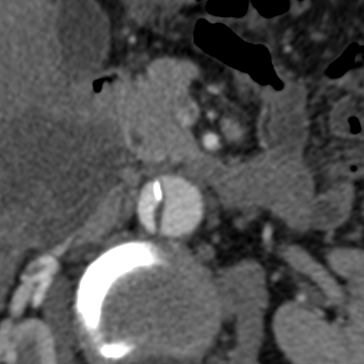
CT angiography of the abdomen, axial slice.
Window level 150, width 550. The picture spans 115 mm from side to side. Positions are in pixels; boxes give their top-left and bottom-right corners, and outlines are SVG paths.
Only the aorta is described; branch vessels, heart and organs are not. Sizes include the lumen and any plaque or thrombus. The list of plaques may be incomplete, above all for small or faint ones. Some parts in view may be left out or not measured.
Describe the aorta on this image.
[{"segment": "abdominal aorta", "location": "x1=139 y1=177 x2=200 y2=234", "finding": "dissection, with two lumens", "size": "about 19 mm across", "true lumen": "outline M145 187L149 188L147 198L151 204L144 210L148 218H153L154 230L139 217V199Z, on the right side", "false lumen": "outline M163 177H180L200 195V218L186 232L165 234L161 230L167 197L162 187Z, on the left side, about 240 HU", "wall calcification": "(x=158, y=193), on the right anterior side"}]